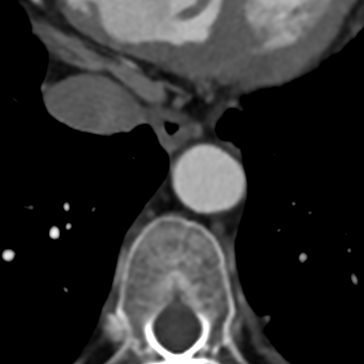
Transverse CT angiography image through the chest.
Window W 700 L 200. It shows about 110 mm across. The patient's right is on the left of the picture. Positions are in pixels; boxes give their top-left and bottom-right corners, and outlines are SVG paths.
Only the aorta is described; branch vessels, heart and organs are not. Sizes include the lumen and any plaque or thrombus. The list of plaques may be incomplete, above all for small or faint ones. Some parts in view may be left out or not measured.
Findings:
Descending aorta x1=175 y1=146 x2=243 y2=209: single lumen, without aneurysm or stenosis, measuring 21 by 19 mm.
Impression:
No aneurysm, dissection or stenosis here.